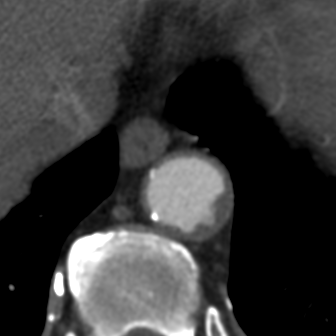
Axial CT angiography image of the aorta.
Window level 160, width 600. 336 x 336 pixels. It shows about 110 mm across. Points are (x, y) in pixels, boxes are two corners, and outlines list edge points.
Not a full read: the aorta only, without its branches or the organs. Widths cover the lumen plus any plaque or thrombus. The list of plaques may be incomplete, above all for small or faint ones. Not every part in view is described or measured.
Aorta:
Aorta (147, 150)-(232, 238): single lumen, without aneurysm or stenosis, about 28 mm across. Lumen: outline (193, 156) (207, 161) (222, 176) (224, 190) (209, 204) (211, 222) (198, 221) (191, 231) (184, 231) (178, 225) (157, 220) (157, 214) (149, 207) (147, 189) (152, 169) (174, 158), about 260 HU. Non-calcified wall material: outline (226, 187) (232, 190) (230, 208) (215, 229) (192, 238) (173, 235) (165, 229) (165, 225) (170, 224) (191, 232) (198, 222) (211, 224) (214, 200), along the left posterior wall. Wall calcification: (154, 216), along the right posterior wall.
Impression:
No aneurysm, dissection or stenosis here. Calcified plaque and non-calcified plaque or thrombus.